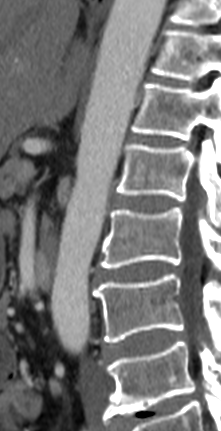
Sagittal CT angiography reformat of the abdominal aorta.
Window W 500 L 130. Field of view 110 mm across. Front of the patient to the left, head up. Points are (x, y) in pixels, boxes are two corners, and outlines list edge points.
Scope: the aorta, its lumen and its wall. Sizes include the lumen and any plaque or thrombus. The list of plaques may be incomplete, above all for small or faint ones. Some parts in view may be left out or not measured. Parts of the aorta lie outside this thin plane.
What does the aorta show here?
Aorta from the descending thoracic part to the abdominal part outline (115, 0) (164, 2) (108, 182) (97, 239) (87, 268) (85, 341) (79, 350) (73, 350) (64, 341) (55, 322) (52, 296) (69, 202) (78, 180) (78, 157) (87, 103): not aneurysmal, dissected or narrowed, greatest width here about 24 mm.